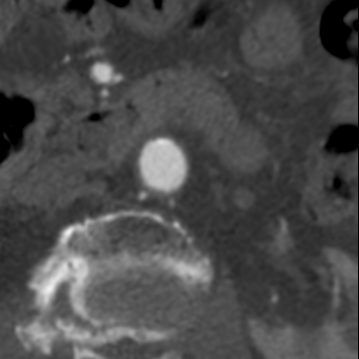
Transverse CT angiogram image through the abdomen.
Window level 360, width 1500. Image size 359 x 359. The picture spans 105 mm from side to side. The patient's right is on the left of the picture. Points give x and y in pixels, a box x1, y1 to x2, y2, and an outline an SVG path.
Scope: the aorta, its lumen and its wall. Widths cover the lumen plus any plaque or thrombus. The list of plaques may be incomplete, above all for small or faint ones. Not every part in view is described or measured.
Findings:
Abdominal aorta x1=138 y1=136 x2=186 y2=190: no aneurysm, dissection or stenosis, 17 x 14 mm.
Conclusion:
No aneurysm, dissection or stenosis here.